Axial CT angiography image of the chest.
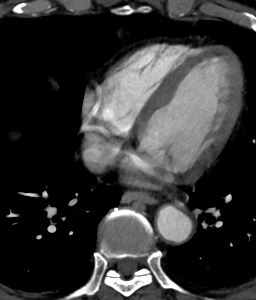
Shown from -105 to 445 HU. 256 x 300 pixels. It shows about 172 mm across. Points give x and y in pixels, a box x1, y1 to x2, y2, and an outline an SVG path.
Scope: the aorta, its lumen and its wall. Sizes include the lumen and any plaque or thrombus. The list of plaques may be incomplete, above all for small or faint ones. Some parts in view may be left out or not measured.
Aorta:
Descending thoracic aorta x1=154 y1=205 x2=194 y2=245: single lumen, without aneurysm or stenosis, 27 x 27 mm. Patent lumen: outline M167 206H171L181 212L189 220V232L186 237L181 240L168 239L159 231L157 221L159 213Z. Non-calcified plaque or thrombus: (x=188, y=215).
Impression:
No aneurysm, dissection or stenosis here. Atherosclerosis, with non-calcified plaque or thrombus.